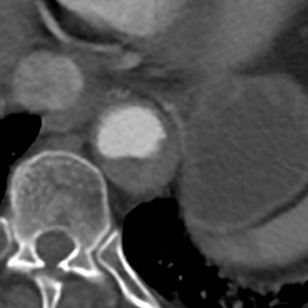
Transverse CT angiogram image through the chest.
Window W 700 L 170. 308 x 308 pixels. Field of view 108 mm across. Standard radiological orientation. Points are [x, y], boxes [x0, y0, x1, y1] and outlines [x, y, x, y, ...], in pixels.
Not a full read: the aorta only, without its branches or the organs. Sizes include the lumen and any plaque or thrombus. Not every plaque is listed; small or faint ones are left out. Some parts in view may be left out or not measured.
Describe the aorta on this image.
Descending thoracic aorta [97, 105, 174, 185]: dissection, 30 x 27 mm. True lumen: [128, 130], along the right anterior wall, near 320 HU. False lumen: [139, 170], along the left posterior wall, about 70 HU.